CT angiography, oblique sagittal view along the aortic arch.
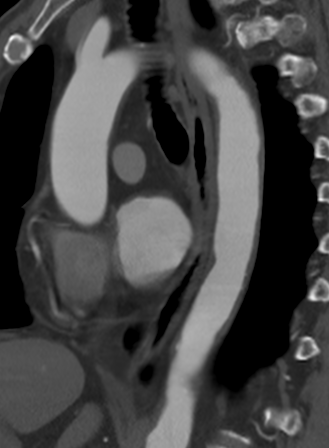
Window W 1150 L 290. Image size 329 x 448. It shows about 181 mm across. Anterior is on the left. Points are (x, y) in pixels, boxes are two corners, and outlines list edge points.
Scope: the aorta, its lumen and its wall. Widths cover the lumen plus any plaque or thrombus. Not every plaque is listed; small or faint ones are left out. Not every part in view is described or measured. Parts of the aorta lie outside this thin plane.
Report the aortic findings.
Ascending aorta: (52, 44)-(133, 191)
- finding: single lumen, without aneurysm or stenosis
- size: greatest width here about 30 mm
Aorta from the descending thoracic part to the diaphragm: outline (200, 54) (215, 61) (236, 83) (254, 115) (258, 145) (253, 233) (231, 309) (191, 372) (198, 374) (198, 387) (190, 394) (185, 445) (147, 447) (149, 435) (168, 404) (170, 376) (183, 331) (210, 277) (205, 269) (216, 252) (221, 112) (207, 78) (196, 68) (196, 56)
- finding: single lumen, without aneurysm or stenosis
- size: cut off-center by this plane
- non-calcified wall material: outline (212, 253) (216, 254) (216, 264) (210, 273) (205, 273), about 20 HU